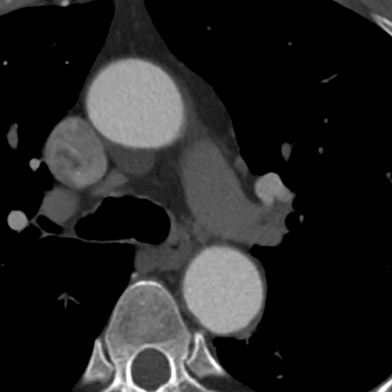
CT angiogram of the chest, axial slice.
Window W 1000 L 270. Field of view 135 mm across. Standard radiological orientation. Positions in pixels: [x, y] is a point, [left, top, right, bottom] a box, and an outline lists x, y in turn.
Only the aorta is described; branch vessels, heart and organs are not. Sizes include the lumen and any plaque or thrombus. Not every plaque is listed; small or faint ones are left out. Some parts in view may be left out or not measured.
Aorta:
Ascending aorta outline [127, 59, 138, 59, 160, 68, 181, 96, 183, 121, 179, 133, 168, 144, 157, 147, 120, 144, 104, 136, 90, 120, 88, 92, 92, 82, 111, 63]: not aneurysmal, dissected or narrowed, 34 x 30 mm.
Descending thoracic aorta outline [213, 246, 231, 248, 243, 254, 255, 266, 263, 290, 259, 311, 245, 327, 229, 333, 215, 333, 208, 329, 184, 298, 184, 279, 191, 260]: not aneurysmal, dissected or narrowed, measuring 30 by 27 mm.
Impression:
No aneurysm, dissection or stenosis here.